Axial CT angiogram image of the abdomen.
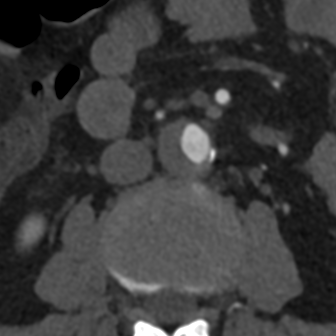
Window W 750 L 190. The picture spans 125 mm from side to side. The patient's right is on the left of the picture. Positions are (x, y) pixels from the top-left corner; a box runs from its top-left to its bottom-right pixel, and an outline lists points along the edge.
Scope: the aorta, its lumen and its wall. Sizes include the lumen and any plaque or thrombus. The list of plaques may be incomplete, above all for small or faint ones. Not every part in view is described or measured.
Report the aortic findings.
Abdominal aorta (159, 118)-(216, 176): dissection, with two lumens, 22 x 21 mm. True lumen: (194, 141), on the left anterior side. False lumen: (173, 154), around most of the circumference, near 50 HU.